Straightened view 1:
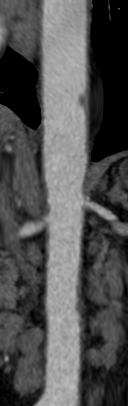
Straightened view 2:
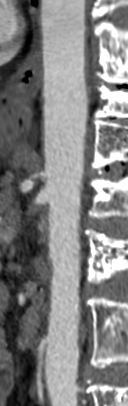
CT angiography: the aorta straightened along its center line, two perpendicular views.
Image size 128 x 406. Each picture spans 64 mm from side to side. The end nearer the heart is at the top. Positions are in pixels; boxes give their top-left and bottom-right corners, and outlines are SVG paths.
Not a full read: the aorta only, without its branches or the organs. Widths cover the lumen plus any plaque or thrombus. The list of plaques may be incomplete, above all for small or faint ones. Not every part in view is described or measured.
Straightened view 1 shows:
Aorta from the descending thoracic part to the abdominal part outline M42 0H86V82L79 98L86 132L81 184L86 199L81 208L78 261L83 349L76 405H35L45 392L47 376L49 225L44 218L50 212L43 162Z: single lumen, without aneurysm or stenosis, greatest width here about 22 mm. Non-calcified plaque or thrombus: (x=79, y=303).
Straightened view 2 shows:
Aorta from the descending thoracic part to the abdominal part outline M42 0H85L87 117L78 216V242L84 256L78 260L83 344L77 405H52L45 379L49 295L45 275L50 269V248L49 204L40 195L46 185L40 177L46 161Z: single lumen, without aneurysm or stenosis, up to about 22 mm wide on this picture. Non-calcified plaque or thrombus: (x=49, y=277); (x=80, y=340).
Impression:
No aneurysm, dissection or stenosis here. Atherosclerosis, with non-calcified plaque or thrombus.